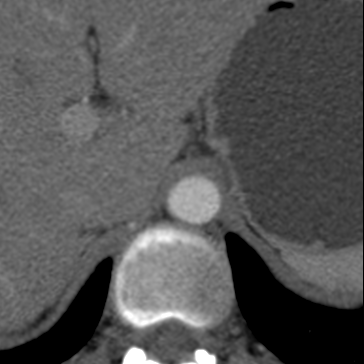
Transverse CT angiogram image through the aorta.
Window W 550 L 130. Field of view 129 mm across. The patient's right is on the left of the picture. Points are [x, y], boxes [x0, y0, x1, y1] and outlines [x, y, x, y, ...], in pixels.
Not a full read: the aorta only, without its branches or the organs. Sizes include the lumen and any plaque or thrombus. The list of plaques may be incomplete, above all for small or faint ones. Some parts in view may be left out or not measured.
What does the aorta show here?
Aorta: [168, 176, 220, 224]
- finding: normal
- size: measuring 19 by 17 mm